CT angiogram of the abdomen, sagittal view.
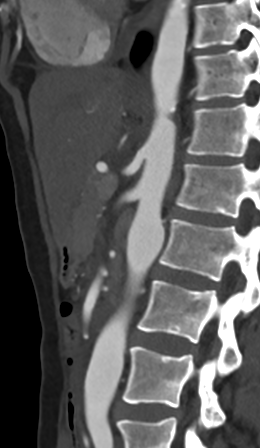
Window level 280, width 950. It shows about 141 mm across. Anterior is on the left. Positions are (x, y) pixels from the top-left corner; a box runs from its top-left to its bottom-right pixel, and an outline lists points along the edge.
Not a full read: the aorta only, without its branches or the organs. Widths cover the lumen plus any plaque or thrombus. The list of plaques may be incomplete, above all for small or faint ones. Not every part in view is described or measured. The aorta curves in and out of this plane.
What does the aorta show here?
Aorta from the descending thoracic part to the abdominal part outline (172, 0) (186, 0) (184, 19) (189, 24) (174, 96) (178, 102) (166, 115) (172, 125) (172, 152) (159, 203) (162, 240) (140, 278) (133, 279) (129, 239) (141, 202) (137, 194) (147, 163) (144, 146) (159, 112) (153, 65): not aneurysmal, dissected or narrowed, up to about 17 mm wide on this picture.
Abdominal aorta (85, 313)-(125, 424): single lumen, without aneurysm or stenosis, up to about 16 mm wide on this picture.